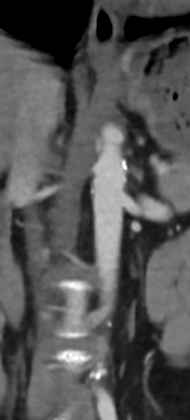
Coronal CT angiography reformat of the abdominal aorta.
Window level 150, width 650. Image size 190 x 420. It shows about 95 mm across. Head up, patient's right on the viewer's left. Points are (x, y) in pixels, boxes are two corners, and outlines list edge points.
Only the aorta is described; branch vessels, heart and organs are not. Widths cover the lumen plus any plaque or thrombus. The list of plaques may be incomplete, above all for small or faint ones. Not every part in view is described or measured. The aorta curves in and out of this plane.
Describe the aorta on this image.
Abdominal aorta outline (107, 126) (113, 126) (119, 132) (119, 142) (115, 145) (127, 170) (121, 187) (125, 205) (120, 211) (110, 300) (104, 300) (92, 196) (93, 167) (103, 150) (98, 144) (104, 141) (103, 130): no aneurysm, dissection or stenosis, greatest width here about 15 mm. Wall calcification: (124, 166).